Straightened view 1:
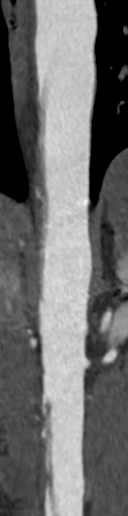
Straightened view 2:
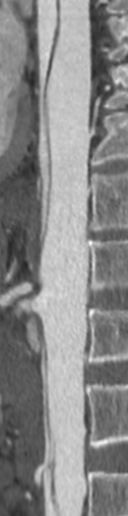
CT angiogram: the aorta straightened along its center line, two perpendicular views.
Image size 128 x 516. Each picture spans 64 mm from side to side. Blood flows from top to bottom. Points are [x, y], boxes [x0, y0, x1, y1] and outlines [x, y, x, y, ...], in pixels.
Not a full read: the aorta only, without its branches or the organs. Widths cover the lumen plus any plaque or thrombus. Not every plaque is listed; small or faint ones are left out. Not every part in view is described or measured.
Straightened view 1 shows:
Aorta from the descending thoracic part to the abdominal part [35, 0, 96, 515]: part of a dissection that this cut does not show well, up to about 30 mm wide on this picture. True lumen: outline [46, 492, 52, 497, 54, 504, 52, 507, 56, 510, 52, 515, 46, 515], near 420 HU. False lumen: [65, 56], near 480 HU.
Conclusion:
Dissection of the descending thoracic aorta and abdominal aorta is only partly shown here.